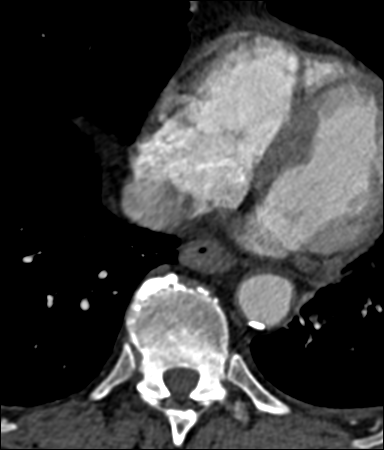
Axial CT angiography image of the chest.
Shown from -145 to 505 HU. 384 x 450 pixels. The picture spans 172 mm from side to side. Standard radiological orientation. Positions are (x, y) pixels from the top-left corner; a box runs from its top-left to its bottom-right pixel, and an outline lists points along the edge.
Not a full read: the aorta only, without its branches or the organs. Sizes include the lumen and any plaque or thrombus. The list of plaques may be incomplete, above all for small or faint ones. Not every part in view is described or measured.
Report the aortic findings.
[{"segment": "descending thoracic aorta", "location": "outline (261, 270) (281, 273) (290, 284) (290, 299) (287, 311) (278, 321) (264, 329) (257, 329) (248, 323) (248, 317) (240, 303) (239, 292) (248, 276)", "finding": "single lumen, without aneurysm or stenosis", "size": "measuring 27 by 23 mm", "lumen": "about 260 HU", "wall calcification": "(257, 325), on the posterior side"}]